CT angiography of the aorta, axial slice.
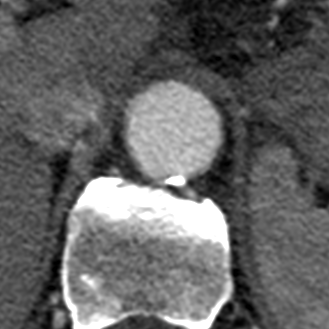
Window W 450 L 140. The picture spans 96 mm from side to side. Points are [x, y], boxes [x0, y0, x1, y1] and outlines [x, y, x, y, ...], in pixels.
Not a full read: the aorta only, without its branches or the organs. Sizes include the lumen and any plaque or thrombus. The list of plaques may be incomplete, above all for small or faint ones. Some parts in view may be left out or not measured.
Findings:
Aorta [126, 83, 226, 187]: mild dilatation, measuring 31 by 29 mm. Patent lumen: about 230 HU. Calcified plaque: [176, 181], along the posterior wall.
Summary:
Mild dilatation of the aorta. Atherosclerosis, with aortic wall calcification.